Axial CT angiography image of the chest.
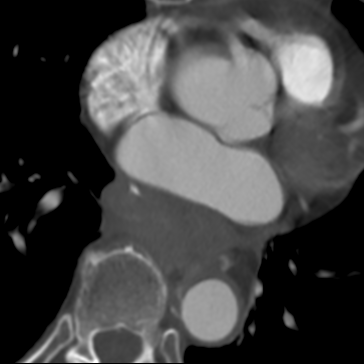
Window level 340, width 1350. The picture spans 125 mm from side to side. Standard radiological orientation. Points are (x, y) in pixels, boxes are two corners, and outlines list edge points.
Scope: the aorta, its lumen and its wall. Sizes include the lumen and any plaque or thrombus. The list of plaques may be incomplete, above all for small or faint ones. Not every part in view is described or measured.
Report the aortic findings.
[{"segment": "descending aorta", "location": "outline (202, 270) (217, 270) (231, 276) (247, 296) (245, 324) (226, 341) (198, 338) (182, 318) (180, 286) (190, 274)", "finding": "no aneurysm, dissection or stenosis", "size": "about 24 mm across", "contrast-filled lumen": "(209, 311)", "non-calcified wall material": "outline (202, 270) (217, 270) (231, 276) (245, 292) (247, 318) (235, 334) (230, 330) (236, 320) (236, 300) (225, 283) (207, 279) (191, 287) (185, 295) (180, 294) (184, 280), on the left anterior side"}]